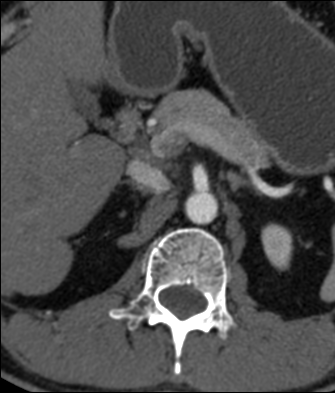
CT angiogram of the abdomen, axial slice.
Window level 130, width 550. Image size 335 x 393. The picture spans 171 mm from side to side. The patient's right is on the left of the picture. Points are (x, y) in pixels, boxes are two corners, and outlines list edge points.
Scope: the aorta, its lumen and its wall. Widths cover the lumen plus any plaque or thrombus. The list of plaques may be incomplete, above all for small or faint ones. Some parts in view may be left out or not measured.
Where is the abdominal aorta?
Outline (199, 191) (206, 191) (215, 203) (215, 213) (207, 222) (197, 222) (187, 212) (187, 202).
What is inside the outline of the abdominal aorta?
Patent lumen: near 260 HU.
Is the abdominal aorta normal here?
Unremarkable.
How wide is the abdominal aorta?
16 x 15 mm.